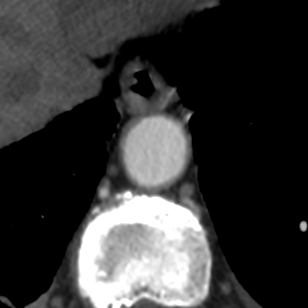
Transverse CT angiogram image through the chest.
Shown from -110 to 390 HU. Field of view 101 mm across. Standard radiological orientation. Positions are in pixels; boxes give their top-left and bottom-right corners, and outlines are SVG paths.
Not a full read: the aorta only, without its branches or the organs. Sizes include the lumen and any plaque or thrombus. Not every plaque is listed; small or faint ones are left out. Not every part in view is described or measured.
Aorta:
Descending aorta outline M142 114H163L175 120L186 139L184 167L173 180L159 186H140L130 176L121 155V135L126 126Z: no aneurysm, dissection or stenosis, about 23 mm across.
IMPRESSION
No aneurysm, dissection or stenosis here.